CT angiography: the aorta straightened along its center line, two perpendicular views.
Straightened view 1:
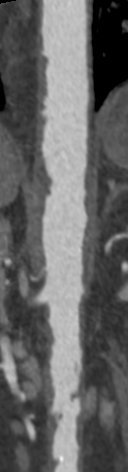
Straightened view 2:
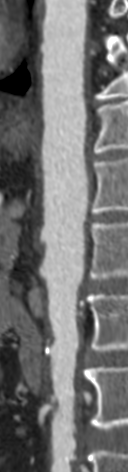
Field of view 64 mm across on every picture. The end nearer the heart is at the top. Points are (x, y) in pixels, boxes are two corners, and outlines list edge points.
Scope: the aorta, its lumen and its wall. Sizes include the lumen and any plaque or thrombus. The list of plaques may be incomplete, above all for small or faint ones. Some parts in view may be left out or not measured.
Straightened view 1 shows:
Aorta from the descending thoracic part to the abdominal part (32, 0)-(93, 393): mildly dilated in the abdominal part, greatest width here about 28 mm. Non-calcified wall material: outline (40, 53) (47, 60) (45, 71) (47, 94) (43, 101) (39, 99) (38, 91) (40, 89) (38, 75); outline (40, 152) (47, 174) (51, 179) (50, 193) (45, 198) (43, 212) (36, 211) (38, 207) (35, 202) (36, 184) (32, 177) (37, 172) (35, 159); outline (88, 161) (91, 162) (90, 177) (93, 186) (91, 190) (86, 191) (84, 175).
Abdominal aorta (47, 383)-(85, 471): narrowed lumen (stenosis), up to about 16 mm wide on this picture. Patent lumen: (65, 442). Non-calcified wall material: outline (52, 413) (56, 413) (60, 418) (57, 420) (52, 446) (49, 447) (51, 431) (48, 419); outline (82, 383) (84, 385) (79, 395) (82, 399) (73, 398) (72, 394); (79, 427).
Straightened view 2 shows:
Aorta from the descending thoracic part to the abdominal part (34, 0)-(93, 393): mild dilatation in the abdominal part, up to about 26 mm wide on this picture. Non-calcified wall material: (39, 198); (86, 75).
Abdominal aorta (44, 383)-(84, 471): stenosis, greatest width here about 15 mm. Patent lumen: (63, 435). Non-calcified wall material: (75, 464); (76, 408).
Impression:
Mild dilatation of the abdominal aorta. Stenosis of the abdominal aorta. Non-calcified plaque or thrombus.